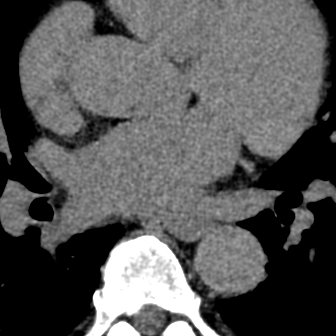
CT of the chest, axial slice.
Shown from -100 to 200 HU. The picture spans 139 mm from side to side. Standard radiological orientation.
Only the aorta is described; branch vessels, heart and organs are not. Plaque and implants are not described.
In view: proximal ascending aorta and descending thoracic aorta.
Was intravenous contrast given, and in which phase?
Non-contrast CT. Attenuation in the aorta is near 50 HU.
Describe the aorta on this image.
No aortic aneurysm.